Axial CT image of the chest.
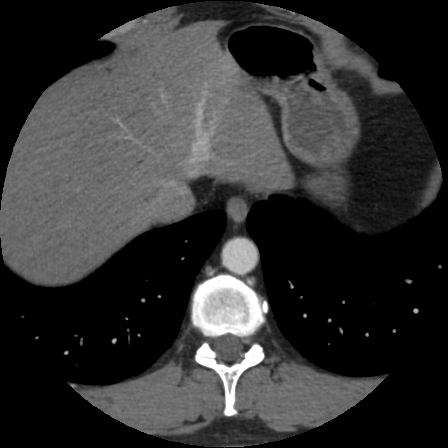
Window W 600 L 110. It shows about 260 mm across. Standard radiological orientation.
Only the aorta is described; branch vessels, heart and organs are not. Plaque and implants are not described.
In view: descending aorta.
Impression:
Arterial phase. Attenuation in the aorta is near 240 HU. Normal aorta.